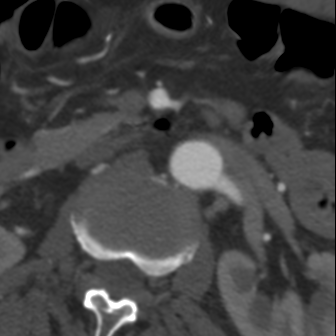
Axial CT angiogram image of the abdomen.
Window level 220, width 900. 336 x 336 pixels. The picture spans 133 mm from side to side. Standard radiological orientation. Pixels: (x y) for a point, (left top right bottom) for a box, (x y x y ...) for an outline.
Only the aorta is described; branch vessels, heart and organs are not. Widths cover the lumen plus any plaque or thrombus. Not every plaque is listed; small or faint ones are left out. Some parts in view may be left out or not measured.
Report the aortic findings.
Abdominal aorta: outline (185 142 206 142 220 155 223 183 219 187 190 187 173 175 171 158)
- finding: not aneurysmal, dissected or narrowed
- size: 22 x 18 mm